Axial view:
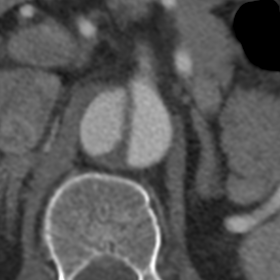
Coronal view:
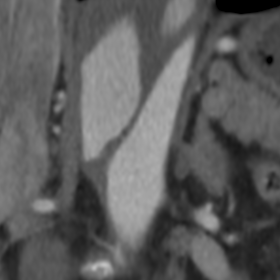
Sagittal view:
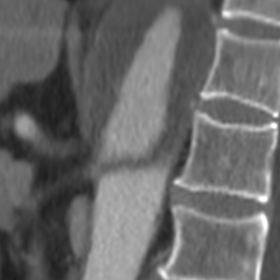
Enlarged CT angiogram views of one spot on the aorta in three planes.
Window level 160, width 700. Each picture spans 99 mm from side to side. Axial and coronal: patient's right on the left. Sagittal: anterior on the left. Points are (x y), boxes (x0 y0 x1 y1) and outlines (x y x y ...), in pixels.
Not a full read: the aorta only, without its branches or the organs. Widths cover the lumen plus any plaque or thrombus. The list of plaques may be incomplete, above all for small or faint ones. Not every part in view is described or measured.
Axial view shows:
Aorta outline (114 89 138 89 150 93 165 110 165 126 152 160 132 170 114 170 101 164 81 140 81 122 85 112 101 93): dissection, with two lumens, 31 x 29 mm. True lumen: outline (134 89 156 97 165 110 165 126 156 152 152 160 142 166 129 162 132 111 136 107 132 97), along the left wall. False lumen: (102 124), on the right side, about 230 HU. Non-calcified wall material: (117 158), on the posterior side.
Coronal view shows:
Aorta from the descending thoracic part to the abdominal part outline (91 0 212 0 193 25 197 29 190 57 175 80 184 89 165 95 167 145 161 185 108 188 106 178 91 178 90 168 85 167 91 162 83 159 83 63 77 50 83 36 79 25 85 22 83 14): dissected, with a true and a false lumen, up to about 36 mm wide on this picture. True lumen: (138 160). False lumen: (106 77); (181 14). Non-calcified wall material: (156 30).
Abdominal aorta outline (145 186 161 186 161 199 135 241 123 241 115 221 111 219 108 189 144 189): single lumen, without aneurysm or stenosis, cut off-center by this plane.
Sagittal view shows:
Aorta from the descending thoracic part to the abdominal part outline (117 0 205 0 198 2 212 12 208 73 187 101 187 137 166 178 170 183 153 229 95 204 101 142 94 141 90 123 99 81 92 47 99 45 94 36 105 31 105 15): dissection, with two lumens, up to about 38 mm wide on this picture. True lumen: (134 194). False lumen: (138 117), near 210 HU. Non-calcified wall material: (125 32).
Abdominal aorta outline (95 205 102 205 103 209 127 216 153 230 133 279 84 279 94 238): single lumen, without aneurysm or stenosis, up to about 18 mm wide on this picture.
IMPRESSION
Dissection of the descending thoracic aorta and abdominal aorta.